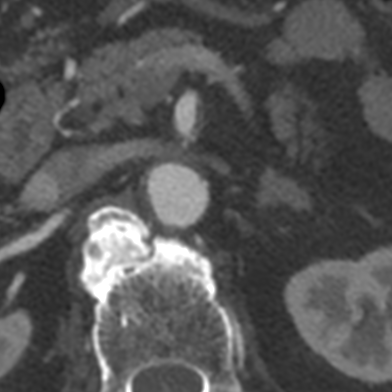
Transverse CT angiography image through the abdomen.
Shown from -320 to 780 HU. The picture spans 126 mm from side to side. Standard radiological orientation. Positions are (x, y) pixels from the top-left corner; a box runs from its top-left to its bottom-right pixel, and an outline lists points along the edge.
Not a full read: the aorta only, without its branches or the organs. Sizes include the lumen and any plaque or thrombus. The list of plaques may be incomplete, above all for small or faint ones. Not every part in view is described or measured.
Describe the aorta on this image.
[{"segment": "abdominal aorta", "location": "(149, 167)-(206, 224)", "finding": "single lumen, without aneurysm or stenosis", "size": "measuring 20 by 18 mm", "contrast-filled lumen": "near 390 HU"}]